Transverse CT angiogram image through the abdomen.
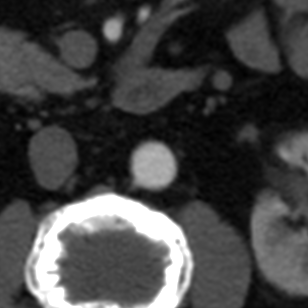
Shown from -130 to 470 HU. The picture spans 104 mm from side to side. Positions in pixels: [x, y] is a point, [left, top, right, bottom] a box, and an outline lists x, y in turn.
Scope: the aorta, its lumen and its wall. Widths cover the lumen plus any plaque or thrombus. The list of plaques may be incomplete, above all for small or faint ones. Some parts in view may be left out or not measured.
Aorta:
Abdominal aorta [135, 145, 171, 184]: unremarkable, diameter about 13 mm. Contrast-filled lumen: about 270 HU.
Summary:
Normal aorta here.